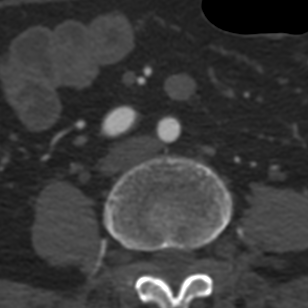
Axial CT angiogram image of the lower abdomen.
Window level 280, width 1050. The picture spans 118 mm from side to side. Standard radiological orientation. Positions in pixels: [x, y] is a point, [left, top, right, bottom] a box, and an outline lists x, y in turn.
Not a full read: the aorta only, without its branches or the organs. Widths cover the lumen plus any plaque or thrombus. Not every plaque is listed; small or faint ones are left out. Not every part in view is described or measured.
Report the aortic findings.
Left iliac artery: [159, 118, 177, 140]
- finding: single lumen, without aneurysm or stenosis
- size: short axis about 7 mm (oblique cut)